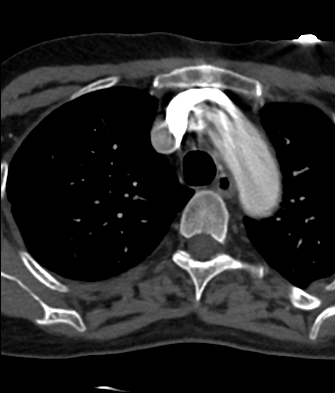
CT angiogram of the upper chest, axial slice.
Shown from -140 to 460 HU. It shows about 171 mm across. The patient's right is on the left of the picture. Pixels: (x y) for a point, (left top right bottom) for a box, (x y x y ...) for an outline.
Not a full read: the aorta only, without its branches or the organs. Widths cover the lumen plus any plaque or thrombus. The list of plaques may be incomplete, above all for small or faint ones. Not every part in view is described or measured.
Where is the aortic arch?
Outline (203 100 215 101 224 106 235 106 265 143 278 177 277 199 266 214 252 214 245 209 234 175 217 152 211 136 206 130 193 130 187 123 187 114 198 102).
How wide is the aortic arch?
Seen along its length, about 22 mm in width.
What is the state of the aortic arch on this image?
No aneurysm, dissection or stenosis.
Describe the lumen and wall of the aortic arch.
Lumen: near 280 HU.